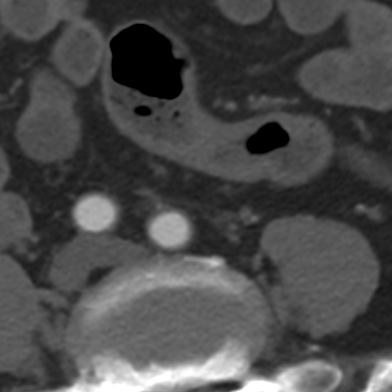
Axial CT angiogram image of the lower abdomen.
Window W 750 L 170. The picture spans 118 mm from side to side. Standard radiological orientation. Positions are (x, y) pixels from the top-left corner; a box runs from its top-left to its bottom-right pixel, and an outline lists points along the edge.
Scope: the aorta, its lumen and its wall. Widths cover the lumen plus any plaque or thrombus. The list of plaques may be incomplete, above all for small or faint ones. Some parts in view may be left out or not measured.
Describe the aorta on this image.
Left iliac artery: (162, 222)
- finding: no dissection or stenosis seen